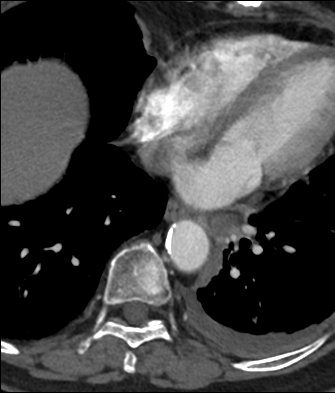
Transverse CT angiography image through the chest.
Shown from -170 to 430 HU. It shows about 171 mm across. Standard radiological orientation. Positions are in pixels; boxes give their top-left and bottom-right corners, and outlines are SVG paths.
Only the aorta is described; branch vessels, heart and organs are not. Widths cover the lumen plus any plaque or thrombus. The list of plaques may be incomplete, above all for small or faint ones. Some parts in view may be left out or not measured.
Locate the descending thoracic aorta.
Outline M183 219H190L198 223L207 237L206 260L194 270L180 269L164 247L165 233L168 228L176 221Z.
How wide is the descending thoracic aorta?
Short axis about 22 mm (oblique cut).
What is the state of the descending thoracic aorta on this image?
Single lumen, without aneurysm or stenosis.
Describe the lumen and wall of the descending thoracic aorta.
Lumen: near 270 HU. Calcified plaque: (x=168, y=242), along the right wall.